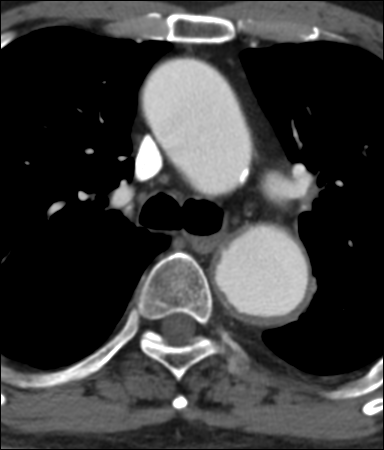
Transverse CT angiography image through the chest.
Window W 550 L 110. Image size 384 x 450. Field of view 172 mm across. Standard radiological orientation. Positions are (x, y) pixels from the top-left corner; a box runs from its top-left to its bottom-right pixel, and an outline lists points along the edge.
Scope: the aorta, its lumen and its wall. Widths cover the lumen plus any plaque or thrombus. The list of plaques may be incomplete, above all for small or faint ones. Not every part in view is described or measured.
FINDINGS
Ascending aorta (144, 60)-(249, 192): wider than usual, short axis about 40 mm (oblique cut). Wall calcification: (245, 172), on the left posterior side.
Descending thoracic aorta (213, 227)-(312, 326): aneurysm, diameter about 45 mm. Contrast-filled lumen: outline (258, 227) (272, 227) (284, 233) (297, 246) (305, 261) (306, 284) (302, 299) (284, 314) (261, 315) (239, 311) (228, 300) (216, 281) (216, 270) (222, 260) (222, 252) (251, 228). Non-calcified plaque or thrombus: outline (215, 285) (219, 286) (227, 300) (239, 312) (251, 315) (284, 315) (302, 300) (305, 300) (305, 303) (296, 314) (281, 323) (257, 326) (245, 323) (230, 314) (224, 307) (225, 303) (219, 300), on the posterior side, about 50 HU.
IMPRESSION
Mild dilatation of the ascending aorta. Aneurysm of the descending thoracic aorta. Calcified and non-calcified wall material.